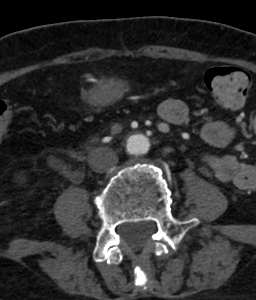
Axial CT angiography image of the abdomen.
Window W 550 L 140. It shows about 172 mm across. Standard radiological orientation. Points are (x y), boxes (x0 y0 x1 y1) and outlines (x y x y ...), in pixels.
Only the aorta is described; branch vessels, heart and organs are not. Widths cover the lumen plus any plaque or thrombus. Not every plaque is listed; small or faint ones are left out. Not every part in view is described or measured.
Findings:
Abdominal aorta (125 132 150 158): no aneurysm, dissection or stenosis, about 18 mm across. Contrast-filled lumen: (138 143), near 240 HU. Non-calcified plaque or thrombus: (135 155), on the posterior side, about 80 HU.
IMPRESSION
No aneurysm, dissection or stenosis here. Atherosclerosis, with non-calcified plaque or thrombus.